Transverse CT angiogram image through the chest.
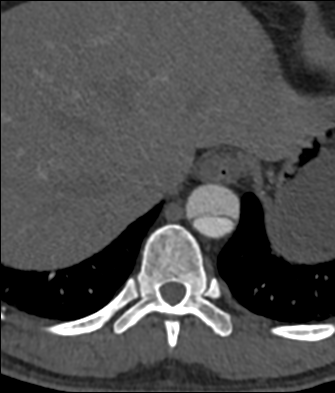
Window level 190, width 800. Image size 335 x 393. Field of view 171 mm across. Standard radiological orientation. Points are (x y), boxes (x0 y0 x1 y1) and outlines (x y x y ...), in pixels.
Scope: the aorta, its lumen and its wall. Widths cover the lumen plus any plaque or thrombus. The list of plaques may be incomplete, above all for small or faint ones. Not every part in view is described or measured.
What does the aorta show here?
Descending thoracic aorta (187 186 237 236): dissection, about 26 mm across. True lumen: outline (207 215 225 217 232 223 232 228 218 236 200 232 194 226 194 220 199 216), along the posterior wall. False lumen: outline (203 186 218 186 228 190 237 199 237 217 233 218 227 214 212 214 210 211 205 211 203 215 190 216 187 213 189 198 195 190), on the anterior side, near 260 HU.